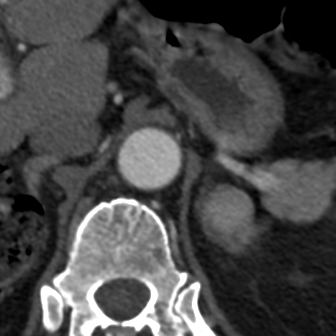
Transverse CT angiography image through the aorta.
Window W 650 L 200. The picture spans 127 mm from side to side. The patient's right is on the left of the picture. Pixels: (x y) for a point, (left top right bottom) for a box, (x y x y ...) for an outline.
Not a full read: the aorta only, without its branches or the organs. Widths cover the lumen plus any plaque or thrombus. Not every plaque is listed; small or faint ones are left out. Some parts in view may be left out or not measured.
FINDINGS
Aorta outline (143 128 166 133 179 148 179 166 175 175 158 187 138 187 120 169 123 143): not aneurysmal, dissected or narrowed, about 23 mm across.
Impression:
No aneurysm, dissection or stenosis here.